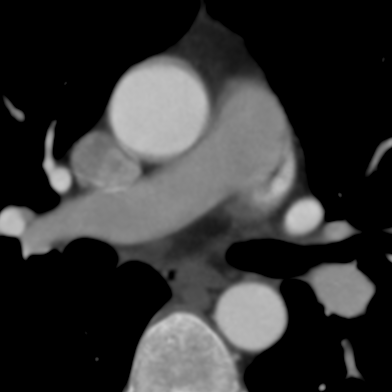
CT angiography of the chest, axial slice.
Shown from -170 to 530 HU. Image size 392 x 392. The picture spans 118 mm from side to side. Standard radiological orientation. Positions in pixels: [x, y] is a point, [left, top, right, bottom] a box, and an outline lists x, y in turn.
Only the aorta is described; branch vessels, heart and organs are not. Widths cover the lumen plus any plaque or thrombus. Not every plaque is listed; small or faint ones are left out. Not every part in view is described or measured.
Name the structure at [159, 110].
Patent lumen of the ascending aorta.
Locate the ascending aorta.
[110, 63, 207, 157].
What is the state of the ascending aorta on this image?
No aneurysm, dissection or stenosis.
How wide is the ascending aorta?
31 x 29 mm.
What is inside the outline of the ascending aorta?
Patent lumen: about 340 HU.
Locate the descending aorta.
[217, 282, 284, 348].
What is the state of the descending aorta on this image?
Normal.
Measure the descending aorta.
21 x 20 mm.
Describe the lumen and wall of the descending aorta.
Patent lumen: near 320 HU.